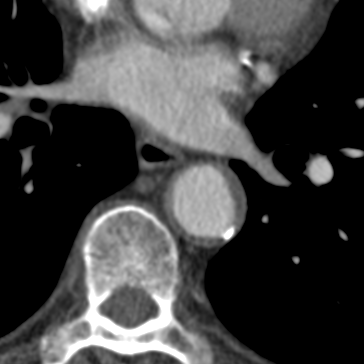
Transverse CT angiography image through the chest.
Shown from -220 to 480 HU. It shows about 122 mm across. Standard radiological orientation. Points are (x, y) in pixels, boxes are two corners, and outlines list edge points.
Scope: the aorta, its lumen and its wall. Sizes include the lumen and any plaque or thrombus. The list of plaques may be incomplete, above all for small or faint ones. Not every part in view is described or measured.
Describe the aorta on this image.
Descending aorta (168, 165)-(242, 242): no aneurysm, dissection or stenosis, diameter about 26 mm. Contrast-filled lumen: outline (196, 165) (212, 165) (218, 169) (234, 203) (234, 220) (214, 238) (188, 234) (177, 221) (179, 211) (172, 203) (177, 178). Non-calcified plaque or thrombus: (235, 193), along the left wall. Wall calcification: (228, 234), on the left posterior side.